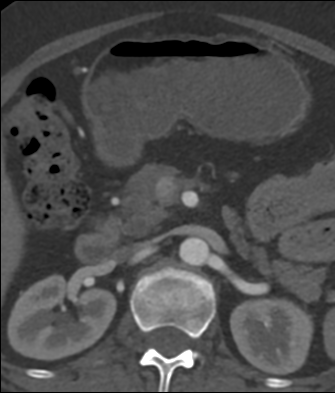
Transverse CT angiogram image through the abdomen.
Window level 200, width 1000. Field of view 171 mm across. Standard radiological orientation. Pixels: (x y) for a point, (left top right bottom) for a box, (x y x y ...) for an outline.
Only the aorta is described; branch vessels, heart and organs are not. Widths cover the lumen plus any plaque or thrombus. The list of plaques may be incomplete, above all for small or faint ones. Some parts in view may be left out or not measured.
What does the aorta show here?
Abdominal aorta (179 237 210 265): not aneurysmal, dissected or narrowed, measuring 16 by 14 mm.